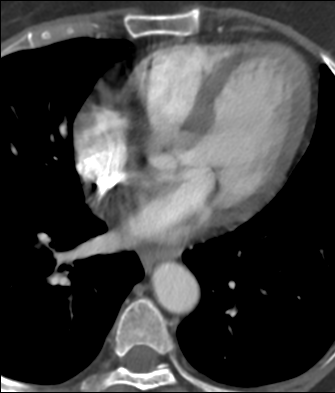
Transverse CT angiography image through the chest.
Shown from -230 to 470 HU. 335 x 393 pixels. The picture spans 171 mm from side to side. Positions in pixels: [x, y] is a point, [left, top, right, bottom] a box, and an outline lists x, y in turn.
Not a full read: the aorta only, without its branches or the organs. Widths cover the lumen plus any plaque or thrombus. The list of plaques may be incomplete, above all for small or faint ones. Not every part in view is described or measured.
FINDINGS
Descending aorta outline [163, 263, 174, 263, 181, 266, 194, 279, 197, 286, 197, 297, 188, 309, 171, 311, 159, 301, 153, 284, 153, 274]: no aneurysm, dissection or stenosis, short axis about 21 mm (oblique cut).
IMPRESSION
No aneurysm, dissection or stenosis here.